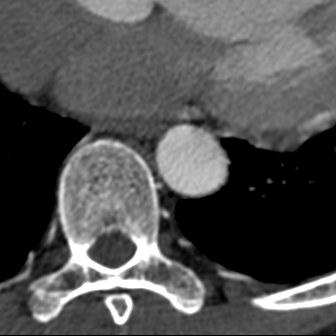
Transverse CT angiography image through the chest.
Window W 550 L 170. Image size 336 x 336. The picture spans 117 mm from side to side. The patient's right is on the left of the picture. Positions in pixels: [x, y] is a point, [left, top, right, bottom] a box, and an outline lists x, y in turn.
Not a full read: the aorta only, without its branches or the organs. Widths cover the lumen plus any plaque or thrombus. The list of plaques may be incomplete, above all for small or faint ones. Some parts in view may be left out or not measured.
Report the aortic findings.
Descending thoracic aorta: outline [176, 125, 202, 127, 218, 143, 226, 156, 226, 175, 216, 189, 203, 195, 185, 195, 175, 191, 160, 174, 156, 148, 162, 137]
- finding: single lumen, without aneurysm or stenosis
- size: measuring 27 by 23 mm